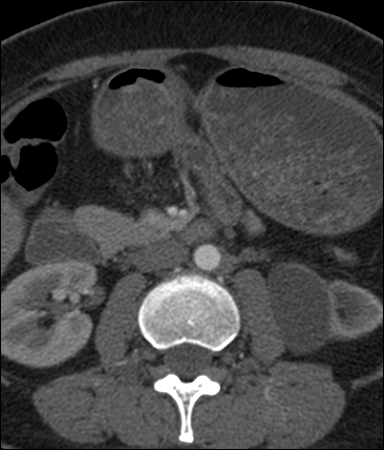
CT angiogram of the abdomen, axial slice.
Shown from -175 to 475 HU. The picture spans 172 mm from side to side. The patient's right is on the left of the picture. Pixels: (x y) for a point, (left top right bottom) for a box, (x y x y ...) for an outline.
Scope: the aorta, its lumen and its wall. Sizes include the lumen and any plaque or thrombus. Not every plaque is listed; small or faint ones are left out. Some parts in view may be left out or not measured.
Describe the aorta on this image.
Abdominal aorta: outline (202 245 212 245 219 250 217 267 203 269 195 263 194 253)
- finding: single lumen, without aneurysm or stenosis
- size: measuring 12 by 11 mm
- patent lumen: near 250 HU